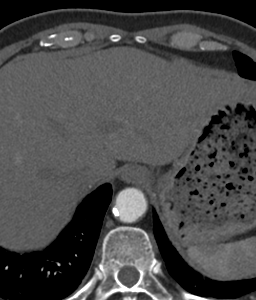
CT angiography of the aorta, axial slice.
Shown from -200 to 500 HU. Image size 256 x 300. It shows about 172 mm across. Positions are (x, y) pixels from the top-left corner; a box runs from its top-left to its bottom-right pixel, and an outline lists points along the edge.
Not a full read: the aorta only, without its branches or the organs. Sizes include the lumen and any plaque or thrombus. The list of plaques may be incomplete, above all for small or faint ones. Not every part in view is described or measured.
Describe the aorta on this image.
Aorta (112, 188)-(145, 221): not aneurysmal, dissected or narrowed, 24 x 21 mm. Contrast-filled lumen: near 320 HU. Wall calcification: (115, 211), on the right posterior side.